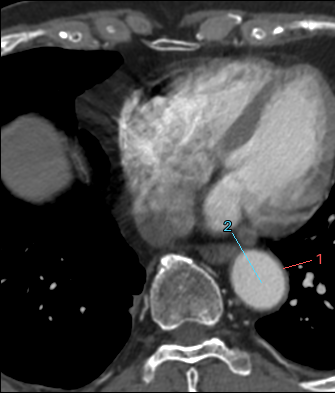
CT angiography of the chest, axial slice.
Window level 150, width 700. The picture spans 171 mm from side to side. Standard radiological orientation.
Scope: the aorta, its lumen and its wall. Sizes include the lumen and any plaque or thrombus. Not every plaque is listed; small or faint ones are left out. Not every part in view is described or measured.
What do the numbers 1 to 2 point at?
1. Non-calcified plaque or thrombus in the descending aorta.
2. Patent lumen of the descending aorta.
No aneurysm, dissection or stenosis here. Atherosclerosis, with non-calcified plaque or thrombus.